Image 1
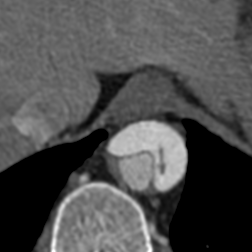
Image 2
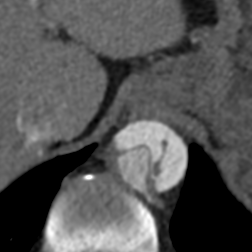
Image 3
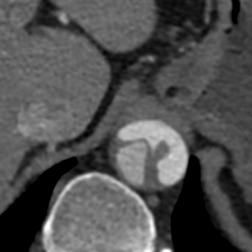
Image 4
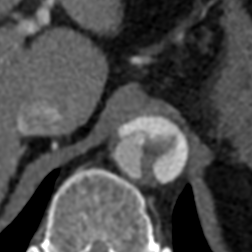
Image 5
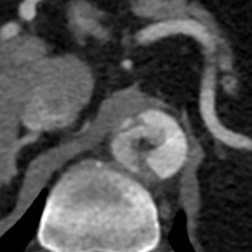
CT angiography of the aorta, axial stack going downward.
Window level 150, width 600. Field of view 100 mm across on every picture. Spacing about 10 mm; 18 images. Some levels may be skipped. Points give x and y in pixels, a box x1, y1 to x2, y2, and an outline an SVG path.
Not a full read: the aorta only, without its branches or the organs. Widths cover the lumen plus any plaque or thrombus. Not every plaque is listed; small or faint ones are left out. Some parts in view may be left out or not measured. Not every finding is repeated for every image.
Image 3. Aorta x1=112 y1=119 x2=187 y2=186: dissected, with a true and a false lumen, 31 x 26 mm. True lumen: (x=132, y=162), on the right posterior side. False lumen: (x=171, y=166), along the left posterior wall, about 290 HU. Non-calcified plaque or thrombus: (x=117, y=144), on the right side; (x=151, y=173), on the posterior side.
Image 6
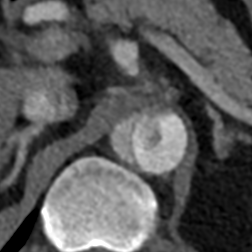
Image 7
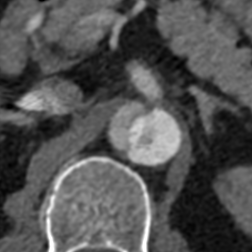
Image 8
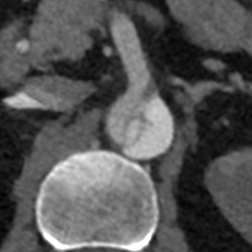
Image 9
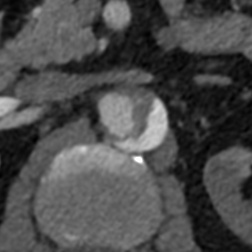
Image 9. Abdominal aorta x1=102 y1=85 x2=166 y2=152: dissection, with two lumens, 28 x 25 mm. True lumen: (x=116, y=112), along the right wall. False lumen: (x=155, y=128), on the left posterior side, about 290 HU. Non-calcified plaque or thrombus: (x=141, y=97), on the anterior side.
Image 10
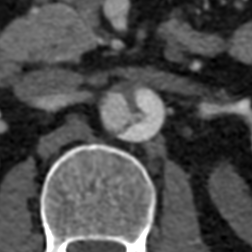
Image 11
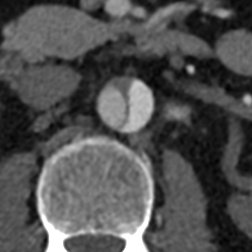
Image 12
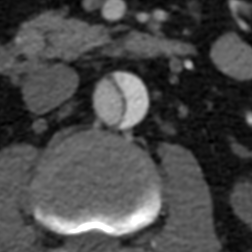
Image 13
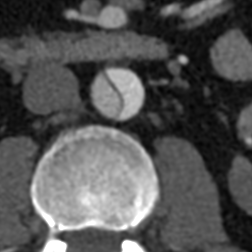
Image 12. Abdominal aorta x1=95 y1=72 x2=148 y2=127: dissection, with two lumens, about 21 mm across. True lumen: (x=107, y=103), on the right side. False lumen: (x=135, y=95), along the left wall, near 290 HU.
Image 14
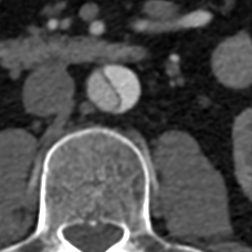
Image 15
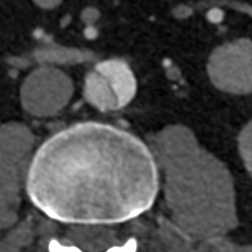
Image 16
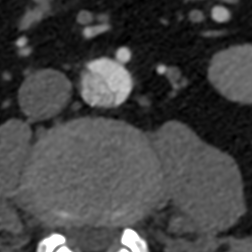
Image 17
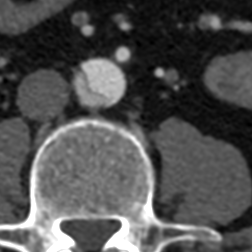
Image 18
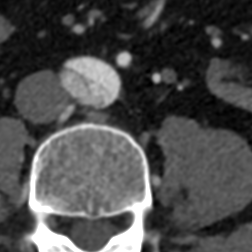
Image 17. Abdominal aorta x1=76 y1=60 x2=124 y2=105: dissection, with two lumens, 20 x 18 mm. True lumen: (x=94, y=98), on the right posterior side. False lumen: (x=107, y=77), along the left anterior wall, near 280 HU.
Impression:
Dissection of the descending aorta and abdominal aorta, seen from images 1 to 18, widest on image 2 (short axis about 28 mm).